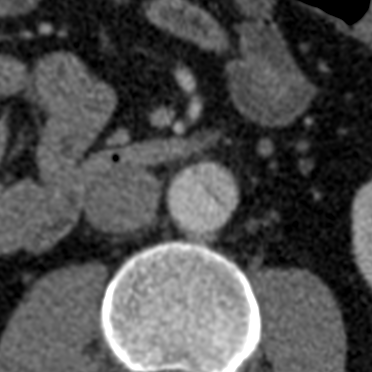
Transverse CT angiogram image through the abdomen.
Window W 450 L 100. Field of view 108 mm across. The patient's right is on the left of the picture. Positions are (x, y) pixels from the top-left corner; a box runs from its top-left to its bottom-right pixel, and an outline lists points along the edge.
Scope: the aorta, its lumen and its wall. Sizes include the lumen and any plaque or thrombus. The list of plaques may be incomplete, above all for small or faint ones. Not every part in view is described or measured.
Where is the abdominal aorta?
(169, 164)-(235, 232).
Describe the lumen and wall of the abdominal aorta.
True lumen: (220, 184), along the left anterior wall, near 140 HU. False lumen: (193, 208), on the right posterior side, near 160 HU.
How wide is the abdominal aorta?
About 19 mm across.
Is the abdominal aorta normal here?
Dissected, with a true and a false lumen.